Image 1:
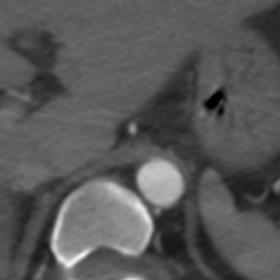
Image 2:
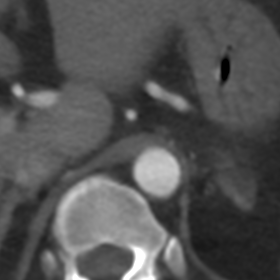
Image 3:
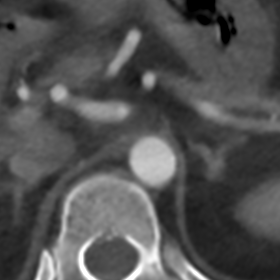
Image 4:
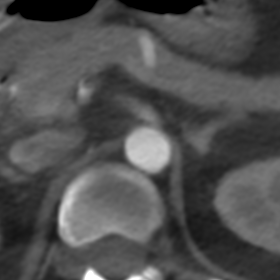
Axial CT angiogram series of the aorta from top to bottom.
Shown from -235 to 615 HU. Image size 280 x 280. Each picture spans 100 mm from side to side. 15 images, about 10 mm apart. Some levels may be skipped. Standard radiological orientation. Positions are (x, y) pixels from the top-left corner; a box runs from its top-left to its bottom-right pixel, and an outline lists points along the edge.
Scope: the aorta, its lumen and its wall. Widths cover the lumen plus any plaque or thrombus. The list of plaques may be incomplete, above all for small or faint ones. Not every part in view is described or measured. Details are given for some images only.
Image 3. Abdominal aorta outline (144, 137) (161, 139) (175, 157) (173, 173) (161, 183) (142, 181) (132, 169) (132, 147): unremarkable, 17 x 16 mm.
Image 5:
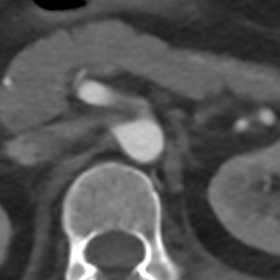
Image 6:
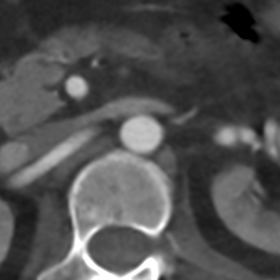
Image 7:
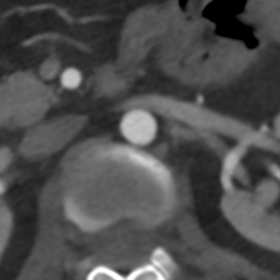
Image 6. Abdominal aorta outline (134, 117) (148, 117) (160, 127) (160, 139) (148, 151) (133, 151) (121, 138) (123, 126): normal, 14 x 12 mm.
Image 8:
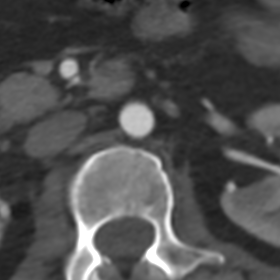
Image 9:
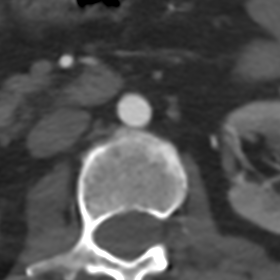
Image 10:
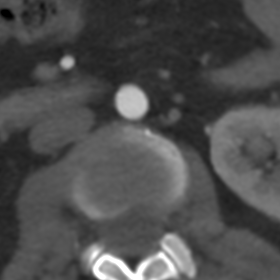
Image 8. Abdominal aorta outline (127, 105) (142, 105) (150, 113) (152, 125) (145, 134) (131, 134) (123, 128) (121, 113): unremarkable, about 11 mm across.
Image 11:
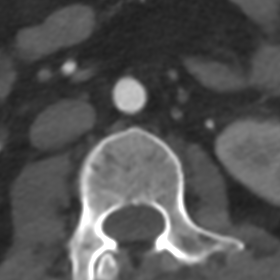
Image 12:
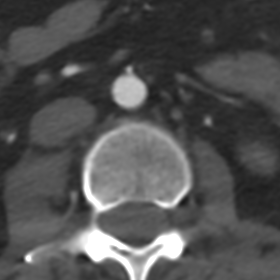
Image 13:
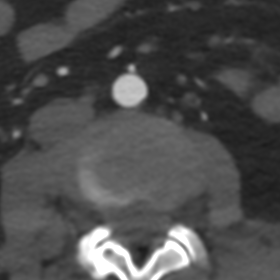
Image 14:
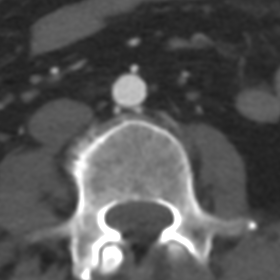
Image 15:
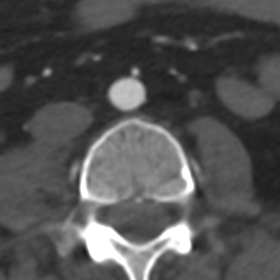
Image 13. Abdominal aorta outline (124, 75) (135, 75) (145, 85) (145, 94) (135, 104) (121, 104) (114, 97) (114, 85): unremarkable, measuring 12 by 11 mm.
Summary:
Normal aorta on these images.